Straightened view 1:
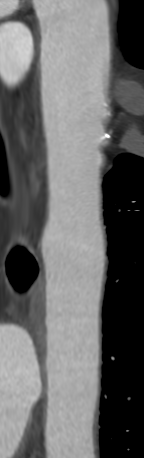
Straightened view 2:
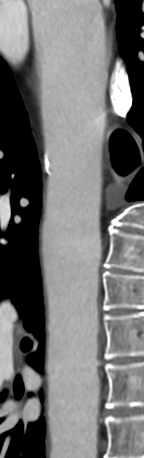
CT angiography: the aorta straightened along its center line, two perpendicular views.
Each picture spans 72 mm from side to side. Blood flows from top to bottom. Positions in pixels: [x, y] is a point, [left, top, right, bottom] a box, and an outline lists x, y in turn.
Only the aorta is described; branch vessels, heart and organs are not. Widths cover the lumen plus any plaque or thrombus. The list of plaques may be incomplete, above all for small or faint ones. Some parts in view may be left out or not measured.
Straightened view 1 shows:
Aorta from the ascending part to the descending thoracic part outline [30, 0, 102, 0, 106, 12, 103, 137, 95, 171, 102, 250, 101, 389, 93, 400, 99, 407, 99, 457, 46, 453, 43, 239, 51, 210, 50, 151, 41, 36, 34, 30, 40, 19]: not aneurysmal, dissected or narrowed, greatest width here about 34 mm. Non-calcified wall material: outline [95, 406, 99, 407, 100, 426, 97, 437, 99, 457, 93, 457, 91, 454, 93, 450, 91, 420]; [98, 386].
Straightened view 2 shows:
Aorta from the ascending part to the descending thoracic part outline [37, 0, 97, 0, 100, 15, 106, 18, 105, 118, 98, 150, 98, 457, 44, 457, 45, 409, 50, 407, 44, 369, 49, 283, 44, 230, 50, 176, 45, 171, 43, 80, 36, 44, 43, 36, 40, 24, 46, 14]: not aneurysmal, dissected or narrowed, up to about 32 mm wide on this picture. Non-calcified wall material: [47, 319]; [49, 447]. Calcified plaque: [47, 162].
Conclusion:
No aneurysm, dissection or stenosis here. Atherosclerosis, with calcified and non-calcified wall material.